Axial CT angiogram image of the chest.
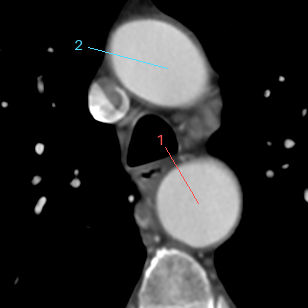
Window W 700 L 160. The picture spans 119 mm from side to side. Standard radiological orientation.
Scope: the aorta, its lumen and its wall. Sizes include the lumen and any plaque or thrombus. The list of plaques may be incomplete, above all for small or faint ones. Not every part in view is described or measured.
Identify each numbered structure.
1. Contrast-filled lumen of the descending aorta.
2. Contrast-filled lumen of the ascending aorta.
Mild dilatation of the descending aorta.